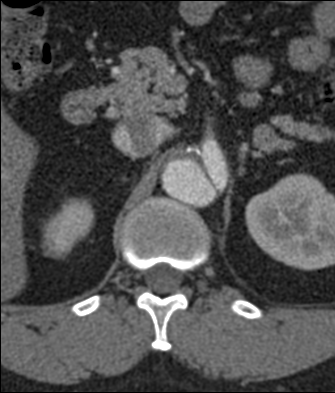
CT angiogram of the abdomen, axial slice.
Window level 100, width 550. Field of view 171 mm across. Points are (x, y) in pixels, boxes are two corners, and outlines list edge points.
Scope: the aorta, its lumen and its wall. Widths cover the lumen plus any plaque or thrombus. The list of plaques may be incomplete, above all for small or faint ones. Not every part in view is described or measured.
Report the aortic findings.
Abdominal aorta outline (187, 145) (211, 145) (219, 151) (224, 162) (226, 181) (213, 198) (206, 203) (183, 202) (164, 188) (162, 175) (169, 157): aneurysm with dissection, 33 x 30 mm. True lumen: outline (204, 145) (216, 148) (222, 156) (220, 160) (224, 162) (226, 181) (221, 188) (208, 172) (204, 162) (201, 154), on the left anterior side, near 210 HU. False lumen: (184, 180), on the right posterior side, near 200 HU. Non-calcified plaque or thrombus: outline (181, 148) (185, 153) (193, 150) (198, 156) (201, 155) (214, 187) (198, 165) (190, 159) (169, 160) (169, 157), on the anterior side.